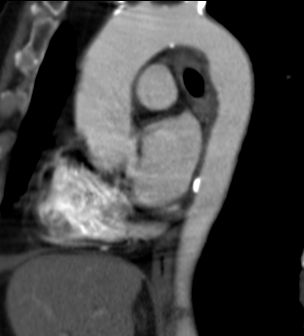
CT angiography, oblique sagittal view along the aortic arch.
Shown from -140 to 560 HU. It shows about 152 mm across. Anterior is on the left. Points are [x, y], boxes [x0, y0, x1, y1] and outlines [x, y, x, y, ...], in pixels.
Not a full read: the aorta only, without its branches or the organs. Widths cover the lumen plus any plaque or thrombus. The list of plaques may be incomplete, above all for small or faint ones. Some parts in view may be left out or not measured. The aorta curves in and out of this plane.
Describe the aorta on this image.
Aorta from the ascending part to the descending thoracic part [77, 1, 251, 305]: not aneurysmal, dissected or narrowed, greatest width here about 26 mm. Non-calcified wall material: outline [172, 275, 179, 276, 177, 304, 170, 303, 171, 291, 174, 288, 171, 283]; outline [185, 275, 195, 276, 195, 283, 192, 285, 193, 304, 188, 304, 188, 298, 185, 296, 183, 279]; outline [214, 91, 217, 93, 219, 103, 217, 116, 210, 131, 207, 147, 204, 149, 204, 138, 207, 136, 205, 129, 208, 127, 211, 95]. Calcified plaque: [118, 11]; [171, 44]; [196, 183]; [202, 2].